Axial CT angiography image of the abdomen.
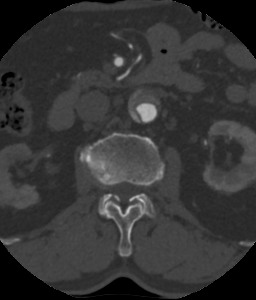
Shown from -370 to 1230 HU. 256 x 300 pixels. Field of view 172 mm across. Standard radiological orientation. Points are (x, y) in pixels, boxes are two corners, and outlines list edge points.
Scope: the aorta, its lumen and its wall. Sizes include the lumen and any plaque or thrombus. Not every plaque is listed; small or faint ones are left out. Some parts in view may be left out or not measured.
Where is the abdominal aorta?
Outline (140, 89) (153, 90) (161, 100) (160, 114) (148, 123) (136, 121) (129, 112) (131, 96).
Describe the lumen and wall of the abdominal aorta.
True lumen: (147, 112), on the posterior side. False lumen: outline (140, 89) (153, 90) (160, 97) (161, 111) (158, 116) (156, 106) (151, 102) (141, 102) (135, 107) (135, 111) (129, 110) (131, 96), on the anterior side, near 120 HU.
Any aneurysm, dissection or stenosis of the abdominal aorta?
Dissection, with two lumens.
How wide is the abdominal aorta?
Diameter about 23 mm.